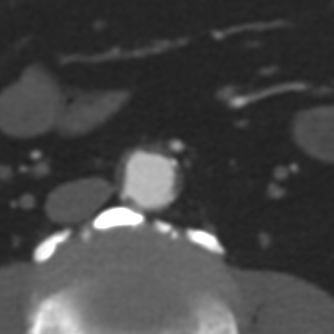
Axial CT angiography image of the abdomen.
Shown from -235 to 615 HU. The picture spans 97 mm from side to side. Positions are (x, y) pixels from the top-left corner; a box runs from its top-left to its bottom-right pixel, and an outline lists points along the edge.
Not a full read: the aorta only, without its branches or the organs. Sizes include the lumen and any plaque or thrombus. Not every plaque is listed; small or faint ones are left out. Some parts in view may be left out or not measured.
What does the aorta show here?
Abdominal aorta outline (139, 145) (166, 149) (181, 168) (177, 196) (167, 206) (148, 213) (139, 213) (115, 187) (115, 169) (120, 159): no aneurysm, dissection or stenosis, about 20 mm across. Contrast-filled lumen: outline (137, 149) (158, 152) (177, 162) (174, 199) (141, 213) (122, 194) (125, 161). Non-calcified wall material: (119, 173), on the right side.